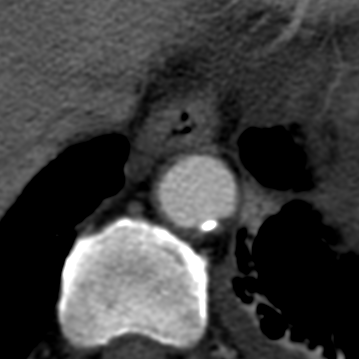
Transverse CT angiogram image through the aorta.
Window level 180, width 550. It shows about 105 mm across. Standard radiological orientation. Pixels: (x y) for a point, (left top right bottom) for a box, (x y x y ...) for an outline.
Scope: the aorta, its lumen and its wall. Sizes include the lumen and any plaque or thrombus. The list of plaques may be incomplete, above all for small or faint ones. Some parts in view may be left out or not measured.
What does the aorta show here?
Aorta outline (189 154 216 158 236 182 236 207 219 229 185 229 161 210 159 182 163 168 173 158): not aneurysmal, dissected or narrowed, diameter about 23 mm. Wall calcification: (209 225), on the posterior side.